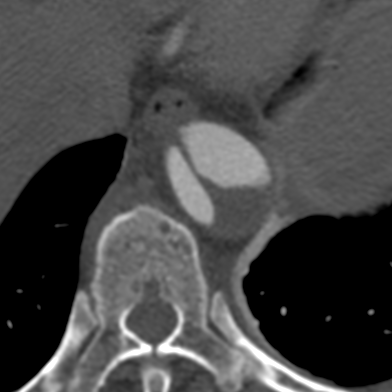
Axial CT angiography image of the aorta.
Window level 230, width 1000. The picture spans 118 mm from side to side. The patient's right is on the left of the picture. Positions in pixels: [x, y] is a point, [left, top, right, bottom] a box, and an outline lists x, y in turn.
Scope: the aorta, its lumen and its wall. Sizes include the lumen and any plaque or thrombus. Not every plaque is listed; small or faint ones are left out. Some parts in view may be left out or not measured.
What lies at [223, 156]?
False lumen of the aorta.
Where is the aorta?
[168, 122, 269, 246].
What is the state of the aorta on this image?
Dissection.
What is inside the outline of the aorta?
True lumen: [192, 195], along the right wall. False lumen: outline [197, 122, 224, 127, 244, 138, 264, 158, 266, 181, 222, 186, 202, 175, 194, 167, 183, 140, 183, 132], on the anterior side, about 360 HU. Non-calcified plaque or thrombus: [242, 203], along the left posterior wall.
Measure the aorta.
Short axis about 28 mm (oblique cut).